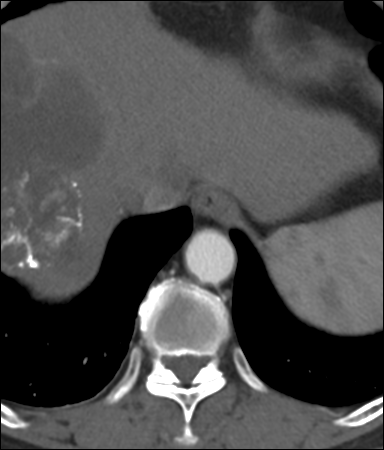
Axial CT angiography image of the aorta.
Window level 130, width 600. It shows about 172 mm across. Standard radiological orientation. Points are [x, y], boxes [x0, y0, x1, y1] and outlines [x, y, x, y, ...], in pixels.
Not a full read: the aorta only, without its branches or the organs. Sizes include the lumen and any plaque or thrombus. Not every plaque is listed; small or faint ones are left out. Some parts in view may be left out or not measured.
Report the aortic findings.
Aorta [186, 231, 233, 282]: not aneurysmal, dissected or narrowed, about 22 mm across. Contrast-filled lumen: near 290 HU.